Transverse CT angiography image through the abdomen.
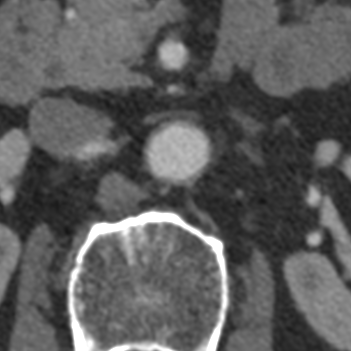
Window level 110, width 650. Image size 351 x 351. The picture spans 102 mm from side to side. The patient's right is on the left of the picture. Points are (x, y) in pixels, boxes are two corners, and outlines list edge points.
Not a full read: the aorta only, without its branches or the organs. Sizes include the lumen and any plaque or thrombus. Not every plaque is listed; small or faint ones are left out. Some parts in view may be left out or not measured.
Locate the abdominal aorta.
(148, 124)-(207, 179).
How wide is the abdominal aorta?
18 x 16 mm.
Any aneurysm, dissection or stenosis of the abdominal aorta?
Single lumen, without aneurysm or stenosis.
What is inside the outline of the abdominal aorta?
Contrast-filled lumen: about 230 HU.